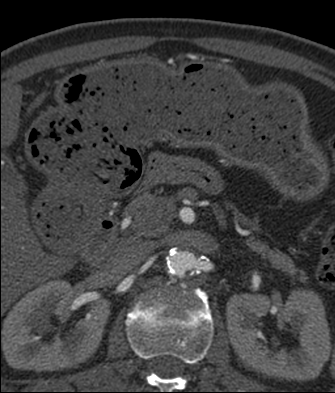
Axial CT angiogram image of the abdomen.
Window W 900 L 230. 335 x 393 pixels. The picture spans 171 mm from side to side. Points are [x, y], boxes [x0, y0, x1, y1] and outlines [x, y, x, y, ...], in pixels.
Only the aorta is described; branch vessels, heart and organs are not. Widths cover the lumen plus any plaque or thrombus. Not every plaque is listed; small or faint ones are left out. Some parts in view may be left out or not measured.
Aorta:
Abdominal aorta outline [172, 249, 188, 252, 195, 258, 205, 257, 209, 261, 209, 267, 199, 274, 190, 274, 187, 271, 181, 275, 170, 274, 168, 272, 168, 255]: not aneurysmal, dissected or narrowed, seen along its length, about 11 mm in width. Patent lumen: [186, 261]. Wall calcification: [172, 251]; [198, 272]; [203, 257].
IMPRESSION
No aneurysm, dissection or stenosis here. Calcified plaque.